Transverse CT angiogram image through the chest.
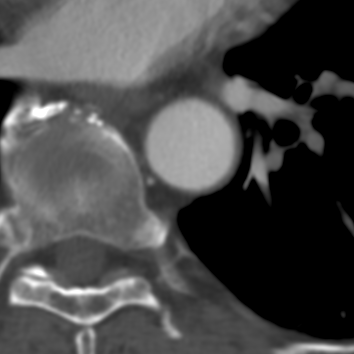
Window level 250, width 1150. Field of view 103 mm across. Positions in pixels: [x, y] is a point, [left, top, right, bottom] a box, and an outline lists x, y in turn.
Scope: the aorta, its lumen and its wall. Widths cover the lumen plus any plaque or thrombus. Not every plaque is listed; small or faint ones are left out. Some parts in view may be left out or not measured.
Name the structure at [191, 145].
Lumen of the descending aorta.
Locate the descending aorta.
Outline [185, 100, 210, 104, 225, 117, 234, 135, 229, 170, 206, 188, 175, 186, 148, 161, 150, 125, 166, 107].
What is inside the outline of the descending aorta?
Lumen: about 440 HU.
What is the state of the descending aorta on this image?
Normal.
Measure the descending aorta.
Measuring 26 by 25 mm.